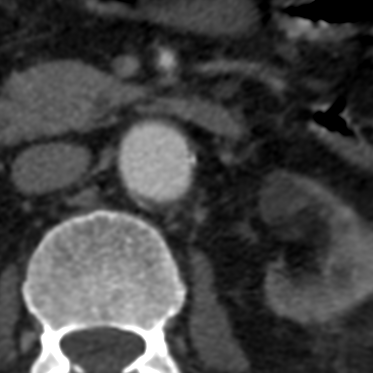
Transverse CT angiogram image through the abdomen.
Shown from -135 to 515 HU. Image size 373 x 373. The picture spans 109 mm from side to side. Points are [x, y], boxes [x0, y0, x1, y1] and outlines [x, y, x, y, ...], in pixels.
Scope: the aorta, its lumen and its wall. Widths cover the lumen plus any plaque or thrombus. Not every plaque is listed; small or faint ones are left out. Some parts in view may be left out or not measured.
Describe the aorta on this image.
Abdominal aorta [120, 123, 190, 205]: no aneurysm, dissection or stenosis, measuring 24 by 21 mm.